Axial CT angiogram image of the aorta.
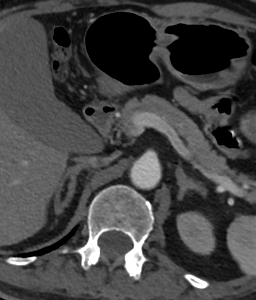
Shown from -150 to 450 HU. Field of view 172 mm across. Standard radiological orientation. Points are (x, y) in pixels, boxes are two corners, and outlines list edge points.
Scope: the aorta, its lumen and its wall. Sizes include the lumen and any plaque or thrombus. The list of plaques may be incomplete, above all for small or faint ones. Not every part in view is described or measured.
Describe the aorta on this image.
Aorta: (132, 157)-(159, 187)
- finding: single lumen, without aneurysm or stenosis
- size: 20 x 19 mm